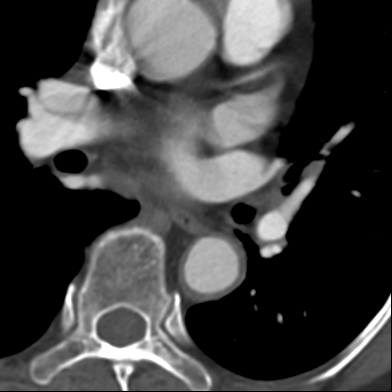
Axial CT angiography image of the chest.
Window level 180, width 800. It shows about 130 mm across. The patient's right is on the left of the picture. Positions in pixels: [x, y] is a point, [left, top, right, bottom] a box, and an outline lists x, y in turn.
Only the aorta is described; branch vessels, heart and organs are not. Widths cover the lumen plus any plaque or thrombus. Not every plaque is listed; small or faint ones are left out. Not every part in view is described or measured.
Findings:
Descending aorta outline [201, 237, 224, 237, 234, 241, 244, 251, 244, 278, 218, 298, 193, 300, 181, 286, 179, 263, 183, 253]: not aneurysmal, dissected or narrowed, measuring 24 by 20 mm. Contrast-filled lumen: outline [201, 237, 226, 239, 238, 255, 236, 280, 212, 294, 193, 290, 183, 276, 187, 253], about 330 HU. Non-calcified plaque or thrombus: [197, 296], on the right posterior side, about 60 HU.
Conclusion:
No aneurysm, dissection or stenosis here. Atherosclerosis, with non-calcified plaque or thrombus.